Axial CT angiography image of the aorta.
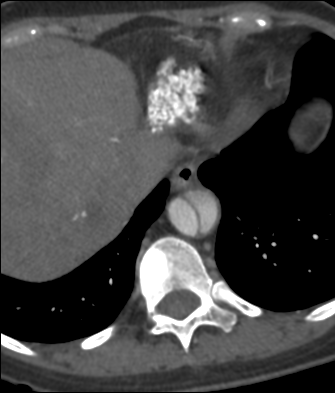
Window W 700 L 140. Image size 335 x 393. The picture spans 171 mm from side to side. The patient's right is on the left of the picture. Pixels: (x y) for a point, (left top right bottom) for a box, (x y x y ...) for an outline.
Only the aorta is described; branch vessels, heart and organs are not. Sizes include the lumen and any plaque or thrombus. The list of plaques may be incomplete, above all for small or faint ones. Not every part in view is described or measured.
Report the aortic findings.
Aorta: (169 193 215 233)
- finding: dissected, with a true and a false lumen
- size: measuring 24 by 21 mm
- true lumen: outline (176 199 181 199 189 204 194 211 197 219 197 229 194 233 184 233 172 222 169 207), on the right side
- false lumen: (205 207), on the left side, about 240 HU